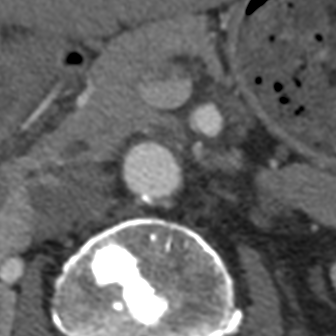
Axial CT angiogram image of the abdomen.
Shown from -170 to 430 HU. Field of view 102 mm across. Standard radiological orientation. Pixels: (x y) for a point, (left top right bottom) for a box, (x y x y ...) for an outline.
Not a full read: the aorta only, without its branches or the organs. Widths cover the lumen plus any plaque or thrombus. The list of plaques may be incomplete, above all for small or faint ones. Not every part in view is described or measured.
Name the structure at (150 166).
Patent lumen of the abdominal aorta.
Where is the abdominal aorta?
(124 144 176 204).
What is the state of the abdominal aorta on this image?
Not aneurysmal, dissected or narrowed.
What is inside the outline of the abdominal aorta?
Patent lumen: near 240 HU. Wall calcification: (145 197), along the posterior wall.
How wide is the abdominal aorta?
18 x 15 mm.